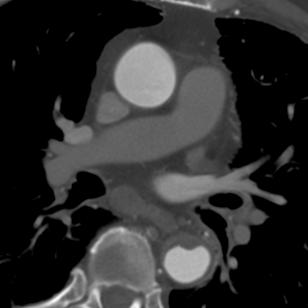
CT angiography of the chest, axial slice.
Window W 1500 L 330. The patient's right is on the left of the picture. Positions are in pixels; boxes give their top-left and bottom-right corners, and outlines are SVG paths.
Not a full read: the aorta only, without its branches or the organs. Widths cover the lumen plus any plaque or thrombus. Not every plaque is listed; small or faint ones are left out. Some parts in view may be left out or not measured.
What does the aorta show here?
Proximal ascending aorta: x1=114 y1=43 x2=175 y2=107
- finding: no aneurysm, dissection or stenosis
Descending thoracic aorta: x1=165 y1=234 x2=209 y2=281
- finding: non-enhancing wall thickening beside the lumen
- lumen: outline M176 247L184 250L202 247L207 250L209 263L201 276L191 281H178L168 273L165 267L166 253Z, along the posterior wall, taking 75% of the vessel's area, near 630 HU
- wall thickening: outline M179 234L194 235L202 246L194 249H184L180 246L166 249V244Z, on the anterior side, near 50 HU